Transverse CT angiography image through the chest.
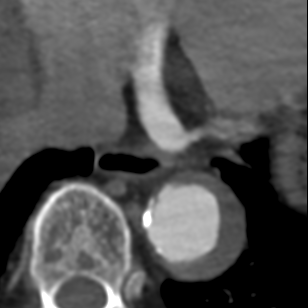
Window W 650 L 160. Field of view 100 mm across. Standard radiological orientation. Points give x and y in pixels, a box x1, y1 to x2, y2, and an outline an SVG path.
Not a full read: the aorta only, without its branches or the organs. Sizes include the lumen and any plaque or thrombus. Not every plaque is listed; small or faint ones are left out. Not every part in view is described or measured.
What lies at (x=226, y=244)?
Wall thickening in the descending thoracic aorta.
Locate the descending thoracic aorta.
x1=138 y1=172 x2=243 y2=279.
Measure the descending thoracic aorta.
About 35 mm across.
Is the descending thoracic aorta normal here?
Non-enhancing thickening of the wall.
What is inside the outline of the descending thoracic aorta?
Patent lumen: outline M167 185L201 187L216 200L218 227L214 245L192 259L170 261L157 251L149 238L147 227L153 220L150 207L159 202V193Z, 50% of the cross-section. Wall thickening: (x=226, y=244), along the left wall, about 40 HU. Calcified plaque: (x=146, y=218), along the right wall.